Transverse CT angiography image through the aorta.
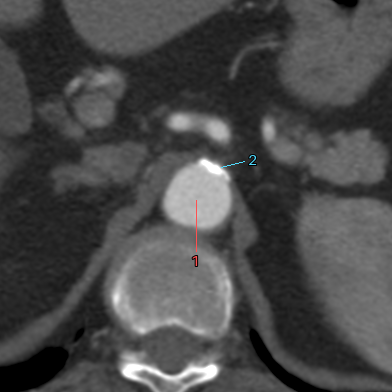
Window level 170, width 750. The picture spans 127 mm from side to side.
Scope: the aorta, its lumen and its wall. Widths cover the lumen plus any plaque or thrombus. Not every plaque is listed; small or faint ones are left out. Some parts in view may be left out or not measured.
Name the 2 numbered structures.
1. Contrast-filled lumen of the aorta.
2. Wall calcification in the aorta.
No aneurysm, dissection or stenosis here. Atherosclerosis, with aortic wall calcification.